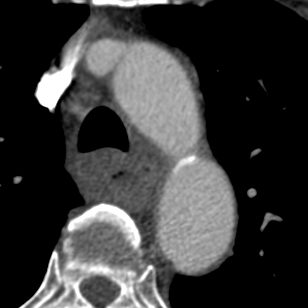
Axial CT angiography image of the upper chest.
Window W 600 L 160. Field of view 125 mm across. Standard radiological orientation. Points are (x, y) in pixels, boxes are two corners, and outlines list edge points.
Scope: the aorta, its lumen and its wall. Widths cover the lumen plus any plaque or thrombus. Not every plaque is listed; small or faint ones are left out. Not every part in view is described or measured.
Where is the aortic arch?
Outline (130, 42) (153, 44) (184, 70) (198, 114) (196, 155) (211, 161) (229, 186) (231, 237) (226, 249) (197, 271) (179, 269) (164, 254) (157, 237) (162, 188) (174, 160) (129, 120) (115, 96) (116, 63).
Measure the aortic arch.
Seen along its length, about 30 mm in width.
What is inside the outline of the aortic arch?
Contrast-filled lumen: near 250 HU.
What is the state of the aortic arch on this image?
Single lumen, without aneurysm or stenosis.